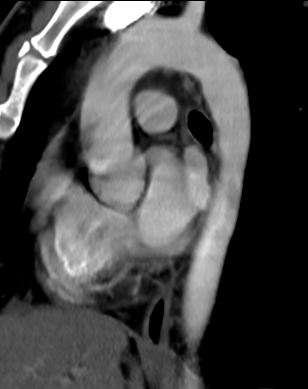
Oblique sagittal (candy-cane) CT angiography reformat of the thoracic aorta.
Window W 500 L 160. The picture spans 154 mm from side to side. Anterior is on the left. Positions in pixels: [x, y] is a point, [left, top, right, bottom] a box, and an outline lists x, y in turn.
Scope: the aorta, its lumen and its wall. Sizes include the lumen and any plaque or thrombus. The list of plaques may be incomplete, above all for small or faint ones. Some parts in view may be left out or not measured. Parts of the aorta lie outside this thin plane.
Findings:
Aorta from the ascending part to the descending thoracic part outline [149, 15, 198, 23, 198, 33, 228, 55, 245, 97, 248, 139, 238, 189, 228, 196, 233, 226, 205, 320, 191, 340, 188, 278, 223, 168, 221, 129, 203, 83, 175, 66, 154, 64, 143, 71, 125, 102, 129, 141, 94, 141, 98, 123, 82, 119, 88, 80, 105, 71, 121, 32]: unremarkable, greatest width here about 24 mm.
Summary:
Normal aorta here.